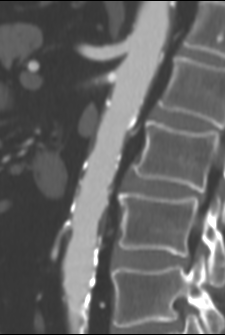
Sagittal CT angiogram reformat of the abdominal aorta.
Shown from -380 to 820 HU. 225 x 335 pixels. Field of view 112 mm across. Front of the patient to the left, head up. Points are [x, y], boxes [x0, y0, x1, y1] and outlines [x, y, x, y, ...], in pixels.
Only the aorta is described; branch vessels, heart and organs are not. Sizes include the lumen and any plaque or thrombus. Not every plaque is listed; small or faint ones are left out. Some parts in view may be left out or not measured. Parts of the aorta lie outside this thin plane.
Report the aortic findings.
Aorta from the diaphragm to the abdominal part outline [140, 1, 174, 1, 169, 41, 133, 130, 122, 146, 121, 159, 112, 178, 95, 284, 90, 290, 86, 333, 71, 333, 61, 271, 68, 236, 64, 225, 70, 217, 81, 165, 88, 156, 105, 103, 112, 93, 112, 75, 124, 59, 122, 53, 137, 19]: no aneurysm, dissection or stenosis, up to about 20 mm wide on this picture. Non-calcified wall material: [69, 233], near 50 HU. Calcified plaque: [68, 223]; [73, 207]; [87, 299]; [92, 281]; [95, 260]; [132, 122].